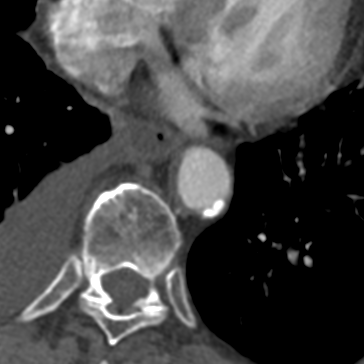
CT angiography of the chest, axial slice.
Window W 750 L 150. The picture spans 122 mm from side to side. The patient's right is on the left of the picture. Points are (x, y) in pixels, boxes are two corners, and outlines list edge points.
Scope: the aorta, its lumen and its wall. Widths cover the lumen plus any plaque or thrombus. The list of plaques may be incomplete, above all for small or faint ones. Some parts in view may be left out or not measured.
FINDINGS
Descending aorta (178, 147)-(228, 218): not aneurysmal, dissected or narrowed, about 17 mm wide, cut at a slant. Calcified plaque: (208, 212), on the posterior side.
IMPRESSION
No aneurysm, dissection or stenosis here. Atherosclerosis, with aortic wall calcification.